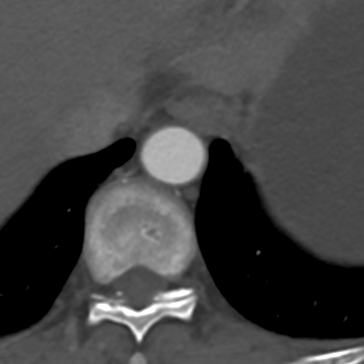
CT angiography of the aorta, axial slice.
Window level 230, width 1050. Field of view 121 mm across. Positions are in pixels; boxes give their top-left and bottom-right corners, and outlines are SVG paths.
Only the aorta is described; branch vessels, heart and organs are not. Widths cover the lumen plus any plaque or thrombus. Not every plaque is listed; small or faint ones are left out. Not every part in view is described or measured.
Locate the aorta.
x1=144 y1=125 x2=203 y2=182.
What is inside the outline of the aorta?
Patent lumen: about 430 HU.
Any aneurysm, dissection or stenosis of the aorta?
No aneurysm, dissection or stenosis.
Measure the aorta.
Measuring 20 by 19 mm.